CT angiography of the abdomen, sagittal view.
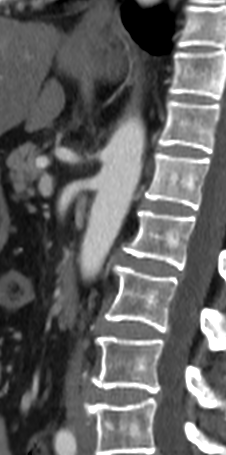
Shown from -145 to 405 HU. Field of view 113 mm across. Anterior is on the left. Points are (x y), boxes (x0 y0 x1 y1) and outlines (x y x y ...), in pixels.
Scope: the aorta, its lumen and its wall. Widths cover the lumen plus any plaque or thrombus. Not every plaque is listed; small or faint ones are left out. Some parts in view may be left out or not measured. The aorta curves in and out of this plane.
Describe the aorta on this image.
Abdominal aorta outline (130 119 137 119 143 131 138 179 116 235 102 258 101 264 96 273 85 275 81 260 82 244 97 194 96 178 101 172 103 158 112 136 122 124): not aneurysmal, dissected or narrowed, greatest width here about 19 mm.